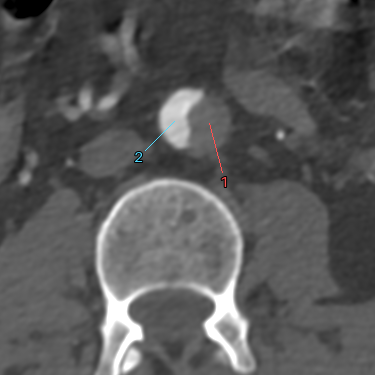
Transverse CT angiogram image through the abdomen.
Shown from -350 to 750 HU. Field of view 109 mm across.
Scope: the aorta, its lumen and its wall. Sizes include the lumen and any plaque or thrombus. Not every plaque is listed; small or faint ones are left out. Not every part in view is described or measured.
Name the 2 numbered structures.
1. False lumen of the abdominal aorta.
2. True lumen of the abdominal aorta.
Dissection of the abdominal aorta.